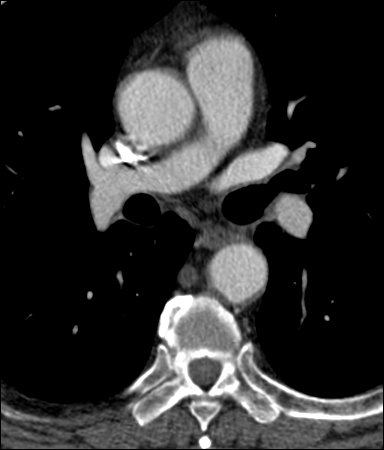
Axial CT angiography image of the chest.
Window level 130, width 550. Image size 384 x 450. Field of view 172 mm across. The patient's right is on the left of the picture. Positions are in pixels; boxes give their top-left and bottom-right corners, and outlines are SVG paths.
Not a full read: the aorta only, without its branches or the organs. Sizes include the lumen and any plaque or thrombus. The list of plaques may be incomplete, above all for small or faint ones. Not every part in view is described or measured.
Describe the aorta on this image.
[{"segment": "ascending aorta", "location": "x1=119 y1=71 x2=192 y2=144", "finding": "not aneurysmal, dissected or narrowed", "size": "measuring 34 by 32 mm"},
{"segment": "descending aorta", "location": "x1=210 y1=245 x2=266 y2=302", "finding": "single lumen, without aneurysm or stenosis", "size": "26 x 25 mm", "contrast-filled lumen": "about 240 HU"}]